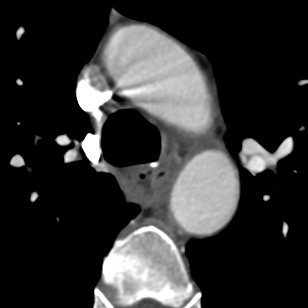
CT angiography of the chest, axial slice.
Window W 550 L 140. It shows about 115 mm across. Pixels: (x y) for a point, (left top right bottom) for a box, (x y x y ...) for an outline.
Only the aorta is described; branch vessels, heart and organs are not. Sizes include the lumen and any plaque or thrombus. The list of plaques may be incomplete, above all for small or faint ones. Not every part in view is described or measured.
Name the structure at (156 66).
Contrast-filled lumen of the ascending aorta.
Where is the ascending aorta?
(106 25 209 130).
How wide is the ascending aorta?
Seen along its length, about 26 mm in width.
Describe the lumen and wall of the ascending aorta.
Contrast-filled lumen: about 270 HU.
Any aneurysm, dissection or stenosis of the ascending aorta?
Single lumen, without aneurysm or stenosis.
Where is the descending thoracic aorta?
(171 151 238 233).
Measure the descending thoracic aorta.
About 24 mm wide, cut at a slant.
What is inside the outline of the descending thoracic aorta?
Contrast-filled lumen: about 270 HU.
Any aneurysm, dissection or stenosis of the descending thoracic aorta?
Single lumen, without aneurysm or stenosis.